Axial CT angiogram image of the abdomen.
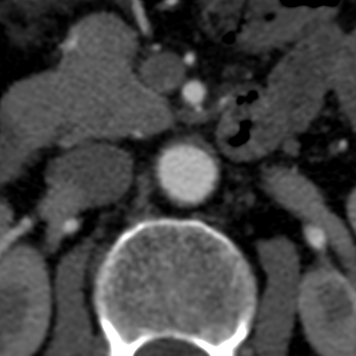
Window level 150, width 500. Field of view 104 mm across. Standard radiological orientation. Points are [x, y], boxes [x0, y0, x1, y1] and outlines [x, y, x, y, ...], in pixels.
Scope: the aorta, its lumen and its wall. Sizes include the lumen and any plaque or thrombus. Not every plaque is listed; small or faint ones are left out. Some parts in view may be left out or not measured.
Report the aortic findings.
Abdominal aorta: [155, 139, 218, 204]
- finding: not aneurysmal, dissected or narrowed
- size: about 19 mm across
- patent lumen: outline [173, 146, 193, 146, 207, 153, 216, 167, 211, 188, 195, 202, 185, 202, 162, 186, 157, 169, 159, 158], about 240 HU